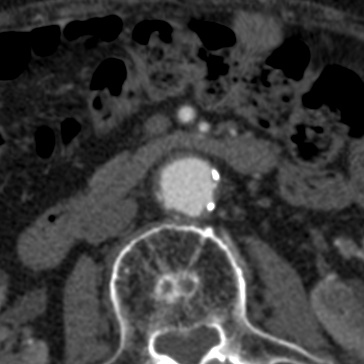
Transverse CT angiogram image through the abdomen.
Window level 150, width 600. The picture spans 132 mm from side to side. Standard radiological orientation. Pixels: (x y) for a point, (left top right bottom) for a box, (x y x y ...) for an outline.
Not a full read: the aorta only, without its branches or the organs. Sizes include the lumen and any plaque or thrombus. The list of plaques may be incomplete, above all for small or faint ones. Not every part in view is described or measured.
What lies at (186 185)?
Patent lumen of the abdominal aorta.
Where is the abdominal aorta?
(156 154 218 218).
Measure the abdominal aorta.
24 x 23 mm.
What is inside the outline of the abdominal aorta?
Patent lumen: (186 185). Non-calcified plaque or thrombus: (176 213), on the posterior side. Calcified plaque: (210 206), on the left posterior side; (215 175), on the left anterior side.
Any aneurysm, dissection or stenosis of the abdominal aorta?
Single lumen, without aneurysm or stenosis.